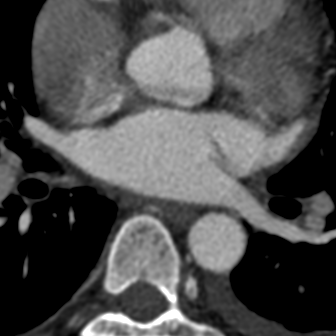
Transverse CT angiogram image through the chest.
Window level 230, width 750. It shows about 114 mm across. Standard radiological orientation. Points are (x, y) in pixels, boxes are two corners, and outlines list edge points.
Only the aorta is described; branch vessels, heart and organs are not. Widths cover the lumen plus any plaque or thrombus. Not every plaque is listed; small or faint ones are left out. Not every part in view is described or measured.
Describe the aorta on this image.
Proximal ascending aorta (128, 27)-(209, 105): unremarkable, about 26 mm wide, cut at a slant. Lumen: about 350 HU.
Descending thoracic aorta (191, 212)-(247, 268): normal, 20 x 19 mm. Lumen: about 330 HU.